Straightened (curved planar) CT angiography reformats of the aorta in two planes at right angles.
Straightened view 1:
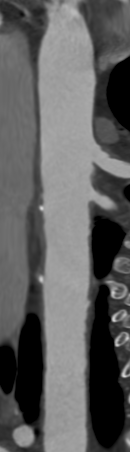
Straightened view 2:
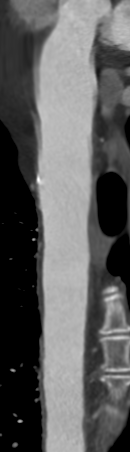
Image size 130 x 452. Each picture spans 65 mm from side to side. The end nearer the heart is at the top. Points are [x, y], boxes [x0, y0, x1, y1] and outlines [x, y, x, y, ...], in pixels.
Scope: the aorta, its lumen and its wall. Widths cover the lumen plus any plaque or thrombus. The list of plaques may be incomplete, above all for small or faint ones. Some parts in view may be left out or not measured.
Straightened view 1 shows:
[{"segment": "aorta from the ascending part to the descending thoracic part", "location": "[38, 0, 106, 451]", "finding": "not aneurysmal, dissected or narrowed", "size": "greatest width here about 28 mm", "wall calcification": "[41, 279]"}]
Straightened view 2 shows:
[{"segment": "aorta from the ascending part to the descending thoracic part", "location": "[34, 0, 97, 451]", "finding": "not aneurysmal, dissected or narrowed", "size": "greatest width here about 30 mm", "wall calcification": "[38, 179]"}]
Summary:
No aneurysm, dissection or stenosis here. Atherosclerosis, with aortic wall calcification.